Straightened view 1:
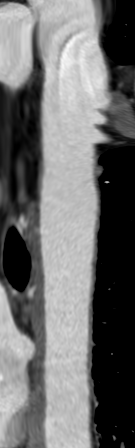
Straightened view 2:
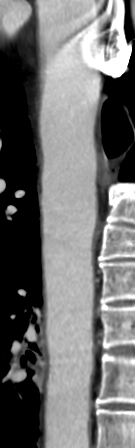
Straightened (curved planar) CT angiogram reformats of the aorta in two planes at right angles.
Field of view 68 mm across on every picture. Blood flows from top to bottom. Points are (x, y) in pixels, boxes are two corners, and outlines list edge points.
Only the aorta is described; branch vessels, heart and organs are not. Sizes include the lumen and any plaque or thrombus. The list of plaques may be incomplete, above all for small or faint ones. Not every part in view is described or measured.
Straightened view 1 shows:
Aorta from the ascending part to the descending thoracic part (28, 0)-(105, 447): no aneurysm, dissection or stenosis, greatest width here about 30 mm.
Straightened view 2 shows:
Aorta from the ascending part to the descending thoracic part (37, 0)-(100, 447): not aneurysmal, dissected or narrowed, greatest width here about 29 mm. Non-calcified plaque or thrombus: (45, 432); (47, 360).
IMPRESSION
No aneurysm, dissection or stenosis here. Atherosclerosis, with non-calcified plaque or thrombus.